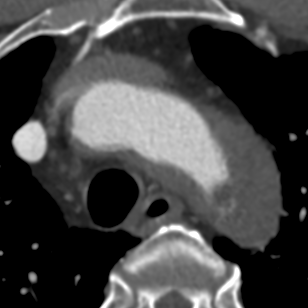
Axial CT angiography image of the upper chest.
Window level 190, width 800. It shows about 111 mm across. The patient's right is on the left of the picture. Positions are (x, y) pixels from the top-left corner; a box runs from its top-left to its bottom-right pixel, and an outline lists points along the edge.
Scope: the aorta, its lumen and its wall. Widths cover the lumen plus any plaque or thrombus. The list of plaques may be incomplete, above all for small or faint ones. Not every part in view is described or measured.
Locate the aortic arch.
Outline (101, 81) (121, 81) (177, 98) (192, 98) (204, 105) (225, 105) (240, 113) (248, 121) (279, 178) (283, 217) (278, 228) (258, 242) (240, 242) (228, 236) (218, 223) (203, 216) (188, 195) (145, 173) (124, 154) (89, 156) (78, 151) (65, 132) (65, 113) (78, 92).
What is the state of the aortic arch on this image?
Wall partly thickened by non-enhancing material.
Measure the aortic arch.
Seen along its length, about 34 mm in width.
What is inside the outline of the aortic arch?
Contrast-filled lumen: (140, 120), about 400 HU. Wall thickening: (69, 113); (85, 149); (258, 203).